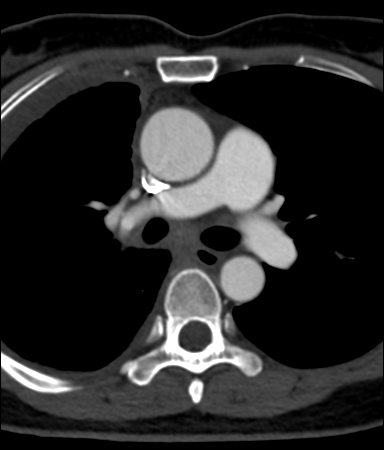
CT angiography of the chest, axial slice.
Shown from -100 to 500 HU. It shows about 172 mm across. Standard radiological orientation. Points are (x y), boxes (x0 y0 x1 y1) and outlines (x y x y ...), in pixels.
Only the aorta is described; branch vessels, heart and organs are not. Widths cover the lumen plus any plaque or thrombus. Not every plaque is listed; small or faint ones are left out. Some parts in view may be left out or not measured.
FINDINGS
Ascending aorta outline (163 110 184 110 193 113 209 129 212 153 207 163 190 177 159 177 149 170 144 161 141 153 144 129 150 119): no aneurysm, dissection or stenosis, 32 x 31 mm.
Descending aorta outline (234 258 249 258 258 265 263 275 260 288 248 299 231 297 222 287 224 265): unremarkable, 19 x 19 mm. Contrast-filled lumen: about 310 HU.
IMPRESSION
No aneurysm, dissection or stenosis here.